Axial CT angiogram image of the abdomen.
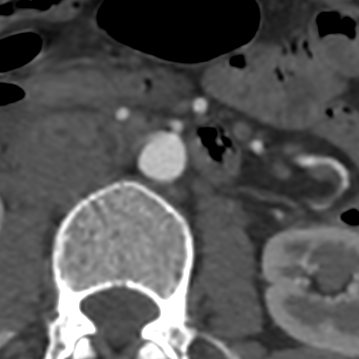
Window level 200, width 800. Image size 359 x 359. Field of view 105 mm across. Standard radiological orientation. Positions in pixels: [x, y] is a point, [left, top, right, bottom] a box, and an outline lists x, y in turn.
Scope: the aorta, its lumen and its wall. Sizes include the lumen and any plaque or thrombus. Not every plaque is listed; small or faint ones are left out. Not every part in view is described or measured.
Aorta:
Abdominal aorta [140, 135, 183, 177]: not aneurysmal, dissected or narrowed, measuring 14 by 12 mm.
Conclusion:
No aneurysm, dissection or stenosis here.